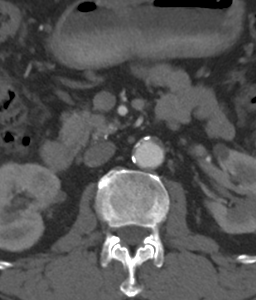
CT angiography of the abdomen, axial slice.
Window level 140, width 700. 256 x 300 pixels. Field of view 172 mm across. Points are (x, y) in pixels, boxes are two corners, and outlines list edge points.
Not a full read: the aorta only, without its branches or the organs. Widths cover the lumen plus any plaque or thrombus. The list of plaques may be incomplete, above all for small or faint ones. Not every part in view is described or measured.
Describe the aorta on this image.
Abdominal aorta (132, 137)-(163, 166): no aneurysm, dissection or stenosis, 23 x 20 mm. Contrast-filled lumen: outline (145, 141) (151, 142) (162, 151) (162, 157) (158, 164) (150, 166) (142, 166) (139, 164) (135, 154) (138, 147). Non-calcified wall material: (158, 142), on the left anterior side, about 50 HU. Wall calcification: (133, 159), on the right posterior side; (146, 138), along the right anterior wall.